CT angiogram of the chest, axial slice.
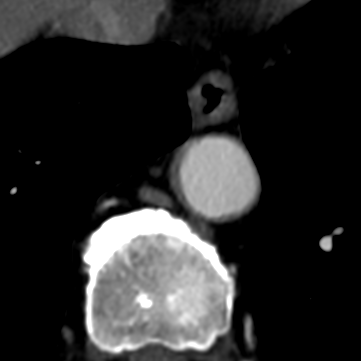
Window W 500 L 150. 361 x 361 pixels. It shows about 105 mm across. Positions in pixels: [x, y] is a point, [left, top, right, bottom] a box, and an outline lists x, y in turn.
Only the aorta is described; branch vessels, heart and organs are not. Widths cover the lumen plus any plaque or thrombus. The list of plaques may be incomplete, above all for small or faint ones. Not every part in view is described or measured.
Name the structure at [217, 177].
Contrast-filled lumen of the descending aorta.
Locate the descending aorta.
[173, 137, 255, 216].
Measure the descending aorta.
Diameter about 24 mm.
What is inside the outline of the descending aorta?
Contrast-filled lumen: about 240 HU.
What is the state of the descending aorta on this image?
Single lumen, without aneurysm or stenosis.